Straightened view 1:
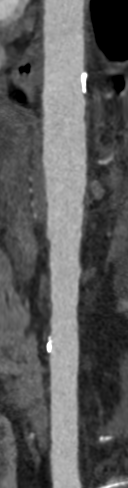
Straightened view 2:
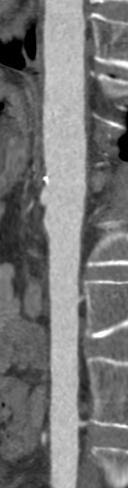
Straightened (curved planar) CT angiography reformats of the aorta in two planes at right angles.
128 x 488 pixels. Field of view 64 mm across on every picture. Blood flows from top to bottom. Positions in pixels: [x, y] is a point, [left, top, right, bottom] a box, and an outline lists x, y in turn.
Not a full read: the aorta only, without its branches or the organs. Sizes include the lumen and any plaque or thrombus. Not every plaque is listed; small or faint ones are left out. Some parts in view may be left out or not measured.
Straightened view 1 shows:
Aorta from the descending thoracic part to the abdominal part outline [44, 0, 83, 0, 83, 70, 87, 72, 83, 112, 86, 184, 77, 252, 80, 273, 75, 308, 78, 347, 76, 470, 79, 487, 53, 487, 51, 469, 51, 355, 46, 345, 52, 328, 53, 307, 51, 241, 47, 234, 48, 202, 43, 165]: no aneurysm, dissection or stenosis, greatest width here about 22 mm. Wall calcification: [49, 346]; [84, 76].
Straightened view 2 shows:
Aorta from the descending thoracic part to the abdominal part outline [45, 0, 82, 0, 84, 21, 85, 194, 76, 276, 79, 298, 76, 312, 76, 416, 79, 424, 75, 487, 53, 487, 51, 483, 50, 238, 44, 224, 46, 208, 40, 197, 46, 169, 43, 140, 45, 87, 38, 80, 46, 73, 43, 50]: single lumen, without aneurysm or stenosis, greatest width here about 21 mm. Wall calcification: [46, 178].
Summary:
No aneurysm, dissection or stenosis here. Atherosclerosis, with calcified plaque.